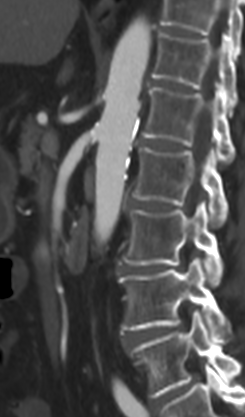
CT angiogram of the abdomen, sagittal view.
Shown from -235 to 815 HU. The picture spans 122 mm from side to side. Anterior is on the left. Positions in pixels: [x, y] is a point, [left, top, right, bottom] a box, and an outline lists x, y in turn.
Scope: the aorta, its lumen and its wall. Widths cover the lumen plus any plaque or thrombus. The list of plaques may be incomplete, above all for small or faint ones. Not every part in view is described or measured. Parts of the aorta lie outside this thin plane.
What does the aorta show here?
Aorta from the diaphragm to the abdominal part outline [135, 20, 144, 20, 150, 36, 147, 64, 140, 84, 144, 104, 128, 153, 130, 161, 119, 214, 107, 238, 99, 239, 93, 214, 96, 209, 97, 148, 89, 147, 88, 135, 104, 111, 98, 98, 106, 87, 113, 53]: single lumen, without aneurysm or stenosis, up to about 20 mm wide on this picture. Calcified plaque: [125, 176]; [127, 161]; [136, 126].